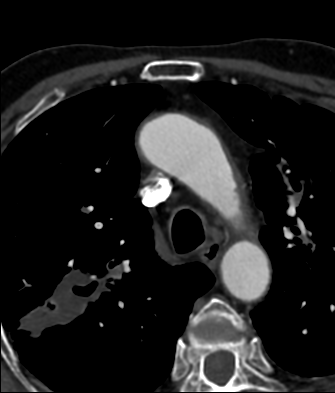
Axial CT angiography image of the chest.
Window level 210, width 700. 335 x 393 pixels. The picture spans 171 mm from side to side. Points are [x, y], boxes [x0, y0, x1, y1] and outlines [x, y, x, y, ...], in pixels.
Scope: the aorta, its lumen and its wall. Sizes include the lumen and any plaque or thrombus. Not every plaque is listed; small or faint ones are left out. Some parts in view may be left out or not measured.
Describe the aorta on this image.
Ascending aorta: outline [165, 114, 183, 115, 208, 128, 218, 139, 235, 182, 235, 192, 239, 199, 239, 214, 233, 218, 227, 218, 189, 185, 154, 165, 144, 155, 139, 144, 140, 131, 148, 122]
- finding: single lumen, without aneurysm or stenosis
- size: cut lengthwise, about 30 mm wide
Descending thoracic aorta: outline [241, 241, 248, 241, 256, 245, 264, 253, 268, 263, 268, 283, 264, 291, 254, 299, 242, 299, 233, 294, 225, 284, 221, 271, 221, 262, 225, 253, 234, 244]
- finding: no aneurysm, dissection or stenosis
- size: short axis about 24 mm (oblique cut)